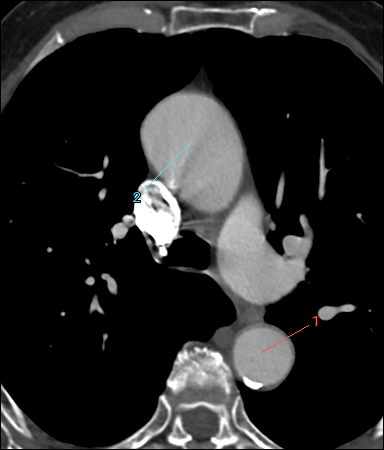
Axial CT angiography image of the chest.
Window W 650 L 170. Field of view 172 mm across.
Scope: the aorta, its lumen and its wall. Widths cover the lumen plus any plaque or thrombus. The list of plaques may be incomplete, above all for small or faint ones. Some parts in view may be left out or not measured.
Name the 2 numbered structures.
1. Contrast-filled lumen of the descending aorta.
2. Contrast-filled lumen of the ascending aorta.
Borderline calibre of the ascending aorta. Atherosclerosis, with calcified and non-calcified wall material.